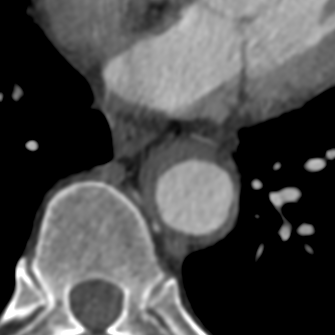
Transverse CT angiogram image through the chest.
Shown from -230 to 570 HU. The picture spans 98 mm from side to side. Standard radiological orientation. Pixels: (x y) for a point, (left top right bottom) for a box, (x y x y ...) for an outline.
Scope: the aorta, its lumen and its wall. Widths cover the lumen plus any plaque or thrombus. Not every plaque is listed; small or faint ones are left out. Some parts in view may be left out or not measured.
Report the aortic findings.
Descending aorta (146 139 239 237): non-enhancing wall thickening beside the lumen, measuring 31 by 27 mm. Contrast-filled lumen: (194 197), 60% of the cross-section, about 290 HU. Wall thickening: (183 151), along the anterior wall; (228 223), along the left posterior wall.